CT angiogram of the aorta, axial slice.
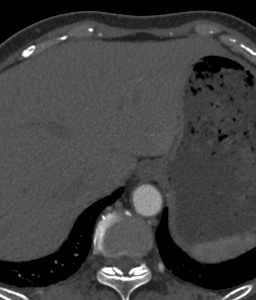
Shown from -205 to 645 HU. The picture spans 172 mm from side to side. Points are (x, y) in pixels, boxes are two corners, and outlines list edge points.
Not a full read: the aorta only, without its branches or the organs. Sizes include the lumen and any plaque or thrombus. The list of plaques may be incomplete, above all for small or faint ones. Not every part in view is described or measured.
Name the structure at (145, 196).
Lumen of the aorta.
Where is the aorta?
(134, 186)-(160, 214).
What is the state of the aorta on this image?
Single lumen, without aneurysm or stenosis.
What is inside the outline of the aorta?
Lumen: near 310 HU.
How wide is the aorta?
About 19 mm across.